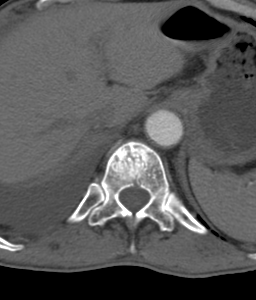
Transverse CT angiogram image through the aorta.
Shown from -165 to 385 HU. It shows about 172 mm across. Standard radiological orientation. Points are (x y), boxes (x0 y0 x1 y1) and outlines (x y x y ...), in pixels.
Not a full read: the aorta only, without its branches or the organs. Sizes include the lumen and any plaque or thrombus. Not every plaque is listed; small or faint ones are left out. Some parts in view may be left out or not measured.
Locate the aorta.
(146 110 182 145).
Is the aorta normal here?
Not aneurysmal, dissected or narrowed.
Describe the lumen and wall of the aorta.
Contrast-filled lumen: near 210 HU.
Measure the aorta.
Diameter about 24 mm.